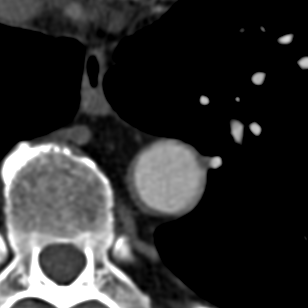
Axial CT angiography image of the chest.
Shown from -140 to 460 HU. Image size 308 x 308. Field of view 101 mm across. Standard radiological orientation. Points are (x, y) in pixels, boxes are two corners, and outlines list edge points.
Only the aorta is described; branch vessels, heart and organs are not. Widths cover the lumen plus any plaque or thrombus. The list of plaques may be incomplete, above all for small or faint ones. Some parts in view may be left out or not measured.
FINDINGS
Descending aorta (129, 143)-(200, 211): single lumen, without aneurysm or stenosis, about 23 mm across. Patent lumen: about 230 HU.
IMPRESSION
No aneurysm, dissection or stenosis here.